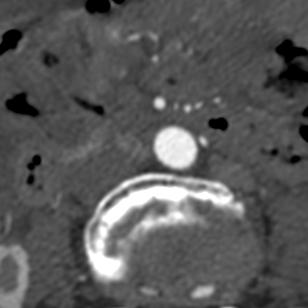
Transverse CT angiography image through the abdomen.
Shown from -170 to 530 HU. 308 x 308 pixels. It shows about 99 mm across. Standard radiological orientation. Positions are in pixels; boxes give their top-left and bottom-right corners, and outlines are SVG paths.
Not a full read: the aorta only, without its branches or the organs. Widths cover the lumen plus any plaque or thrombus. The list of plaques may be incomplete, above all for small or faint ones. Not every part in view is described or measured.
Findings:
Abdominal aorta x1=156 y1=129 x2=193 y2=166: no aneurysm, dissection or stenosis, measuring 14 by 12 mm. Lumen: near 470 HU.
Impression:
No aneurysm, dissection or stenosis here.